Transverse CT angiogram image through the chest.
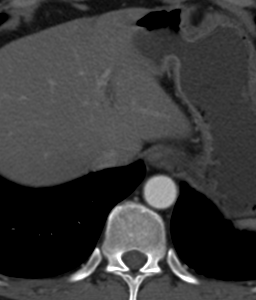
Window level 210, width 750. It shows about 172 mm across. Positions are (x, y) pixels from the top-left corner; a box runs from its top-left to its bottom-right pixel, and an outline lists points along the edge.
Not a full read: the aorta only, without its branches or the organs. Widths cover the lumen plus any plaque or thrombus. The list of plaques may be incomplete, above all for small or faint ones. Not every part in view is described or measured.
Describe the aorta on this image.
Descending aorta: (144, 176)-(175, 207)
- finding: not aneurysmal, dissected or narrowed
- size: 22 x 21 mm